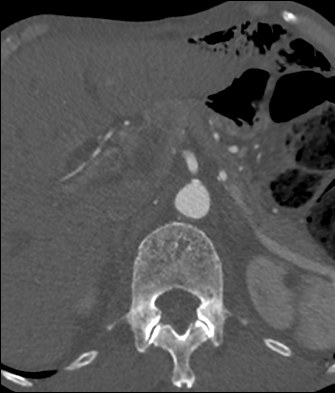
CT angiogram of the aorta, axial slice.
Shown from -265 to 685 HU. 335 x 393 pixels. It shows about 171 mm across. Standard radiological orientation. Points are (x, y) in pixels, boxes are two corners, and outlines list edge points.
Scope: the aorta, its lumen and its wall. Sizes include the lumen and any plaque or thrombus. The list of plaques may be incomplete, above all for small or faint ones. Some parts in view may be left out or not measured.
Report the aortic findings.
Aorta: (176, 185)-(209, 216)
- finding: no aneurysm, dissection or stenosis
- size: diameter about 17 mm